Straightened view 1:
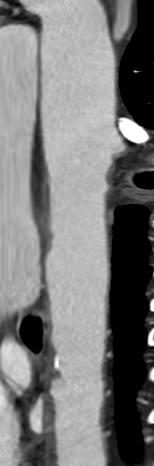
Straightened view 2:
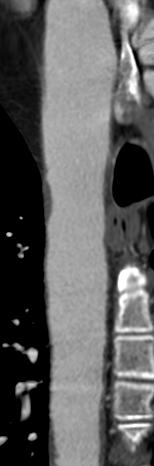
CT angiogram: the aorta straightened along its center line, two perpendicular views.
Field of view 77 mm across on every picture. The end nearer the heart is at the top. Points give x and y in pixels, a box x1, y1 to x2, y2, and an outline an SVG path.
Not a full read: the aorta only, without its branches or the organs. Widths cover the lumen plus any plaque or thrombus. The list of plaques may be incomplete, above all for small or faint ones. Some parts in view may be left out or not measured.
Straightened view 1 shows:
Aorta from the ascending part to the descending thoracic part outline M20 0H110L113 13V110L124 147L110 159L103 201L107 220L100 401L104 465H49V425L56 420L50 419L48 408L54 345L46 278L52 233L42 120L44 28L41 16Z: mild dilatation in the arch, greatest width here about 37 mm. Non-calcified wall material: outline M49 393L54 397L57 414L54 419L51 418L48 408Z; outline M52 366L56 369L57 378L50 382L49 375Z; outline M53 423L56 429L58 465H49L51 437L48 434L49 425Z. Wall calcification: (x=56, y=364).
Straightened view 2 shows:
Aorta from the ascending part to the descending thoracic part x1=41 y1=0 x2=116 y2=465: wider than usual in the arch, greatest width here about 37 mm. Non-calcified wall material: (x=53, y=451).
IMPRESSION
Mild dilatation of the aortic arch. Atherosclerosis, with calcified plaque and non-calcified plaque or thrombus.